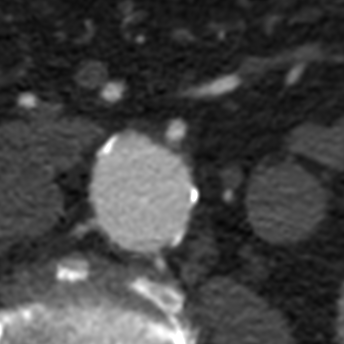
CT angiogram of the abdomen, axial slice.
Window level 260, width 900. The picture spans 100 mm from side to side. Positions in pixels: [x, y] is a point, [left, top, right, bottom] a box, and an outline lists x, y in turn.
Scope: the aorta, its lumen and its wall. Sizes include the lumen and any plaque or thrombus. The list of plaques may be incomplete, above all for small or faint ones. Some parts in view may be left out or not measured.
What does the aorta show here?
[{"segment": "abdominal aorta", "location": "[92, 136, 199, 252]", "finding": "aneurysmal dilatation", "size": "measuring 36 by 30 mm", "contrast-filled lumen": "near 380 HU", "calcified plaque": "[108, 146], along the right anterior wall; [177, 238], along the left posterior wall; [194, 195], on the left side"}]